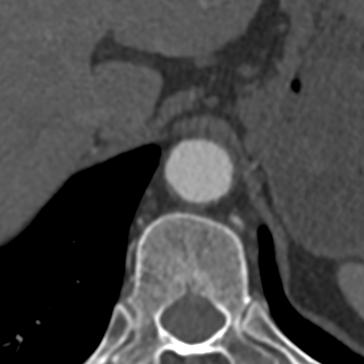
Axial CT angiography image of the aorta.
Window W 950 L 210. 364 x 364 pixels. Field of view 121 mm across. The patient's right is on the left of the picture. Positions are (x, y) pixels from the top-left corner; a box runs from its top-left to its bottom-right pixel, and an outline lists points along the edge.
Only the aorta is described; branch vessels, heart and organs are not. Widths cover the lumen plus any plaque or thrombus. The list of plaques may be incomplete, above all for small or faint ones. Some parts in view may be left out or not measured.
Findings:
Aorta outline (187, 140) (211, 142) (221, 148) (230, 161) (228, 189) (215, 200) (192, 202) (166, 179) (166, 163) (172, 151): not aneurysmal, dissected or narrowed, 22 x 21 mm.
IMPRESSION
No aneurysm, dissection or stenosis here.